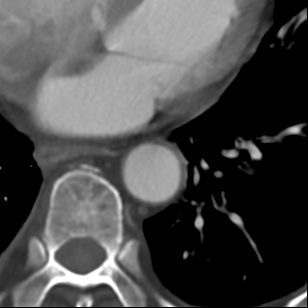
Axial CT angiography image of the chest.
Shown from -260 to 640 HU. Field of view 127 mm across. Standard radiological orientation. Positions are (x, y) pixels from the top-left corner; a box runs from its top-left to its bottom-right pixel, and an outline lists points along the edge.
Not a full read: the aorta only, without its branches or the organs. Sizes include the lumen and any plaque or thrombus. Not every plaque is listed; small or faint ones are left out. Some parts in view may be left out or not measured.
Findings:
Descending thoracic aorta (124, 145)-(180, 201): single lumen, without aneurysm or stenosis, diameter about 24 mm.
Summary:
No aneurysm, dissection or stenosis here.